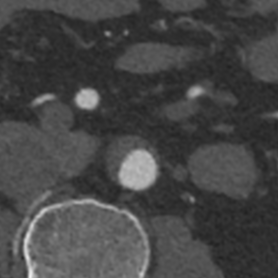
CT angiography of the abdomen, axial slice.
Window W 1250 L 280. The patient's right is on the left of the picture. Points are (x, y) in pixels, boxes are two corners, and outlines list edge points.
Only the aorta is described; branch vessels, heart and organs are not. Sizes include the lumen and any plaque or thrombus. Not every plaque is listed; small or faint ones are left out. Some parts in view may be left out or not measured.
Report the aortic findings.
Abdominal aorta: (109, 139)-(157, 189)
- finding: dissected, with a true and a false lumen
- true lumen: outline (137, 149) (147, 151) (157, 166) (154, 179) (142, 189) (126, 187) (118, 176) (121, 163), on the left posterior side, about 510 HU
- false lumen: outline (131, 139) (147, 144) (149, 148) (130, 150) (114, 172) (109, 165) (114, 149), along the right anterior wall, near 70 HU